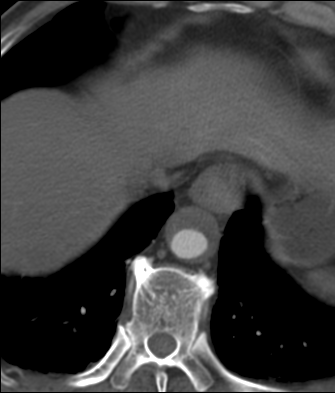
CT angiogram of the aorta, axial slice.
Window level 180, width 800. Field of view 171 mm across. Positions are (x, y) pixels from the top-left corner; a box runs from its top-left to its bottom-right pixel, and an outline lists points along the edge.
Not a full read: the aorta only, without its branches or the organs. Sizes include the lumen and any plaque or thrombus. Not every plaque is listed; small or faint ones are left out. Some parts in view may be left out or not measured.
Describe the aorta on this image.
Aorta (165, 207)-(219, 262): non-enhancing wall thickening beside a narrowed lumen, 30 x 28 mm. Lumen: outline (184, 229) (201, 233) (206, 240) (206, 248) (197, 256) (181, 257) (172, 249) (173, 237), on the posterior side, 30% of the cross-section. Wall thickening: (195, 219), nearly circumferential.